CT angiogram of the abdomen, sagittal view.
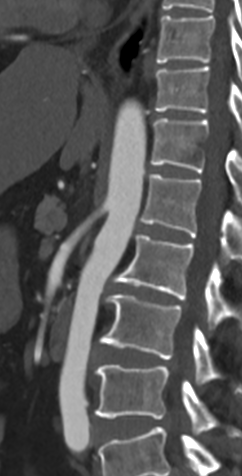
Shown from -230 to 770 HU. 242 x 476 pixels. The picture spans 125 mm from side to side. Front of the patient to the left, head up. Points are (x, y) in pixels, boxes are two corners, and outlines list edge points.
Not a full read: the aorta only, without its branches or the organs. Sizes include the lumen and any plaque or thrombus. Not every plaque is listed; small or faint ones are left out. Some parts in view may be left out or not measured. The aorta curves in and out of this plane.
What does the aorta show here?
Aorta from the diaphragm to the abdominal part outline (125, 102) (136, 102) (146, 111) (143, 115) (146, 143) (141, 202) (124, 252) (99, 296) (84, 379) (84, 396) (89, 402) (86, 412) (91, 444) (84, 451) (72, 451) (63, 434) (60, 375) (80, 273) (107, 218) (100, 209) (107, 193) (115, 123): unremarkable, greatest width here about 18 mm.